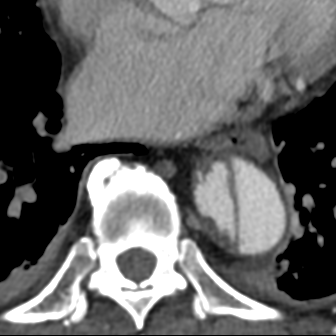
Axial CT angiography image of the chest.
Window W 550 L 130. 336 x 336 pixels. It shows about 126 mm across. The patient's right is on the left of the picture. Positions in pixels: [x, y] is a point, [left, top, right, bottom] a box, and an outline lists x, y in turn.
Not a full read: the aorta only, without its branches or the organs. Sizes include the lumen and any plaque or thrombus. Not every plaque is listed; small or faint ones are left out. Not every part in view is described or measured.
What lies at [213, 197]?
True lumen of the descending aorta.
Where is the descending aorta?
[196, 159, 284, 253].
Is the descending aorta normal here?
Dissected, with a true and a false lumen.
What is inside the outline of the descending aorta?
True lumen: outline [216, 163, 224, 163, 227, 170, 227, 188, 233, 201, 233, 236, 225, 228, 221, 229, 211, 215, 205, 215, 196, 202, 198, 184, 207, 179], along the right wall. False lumen: outline [234, 159, 241, 159, 259, 170, 279, 195, 275, 204, 283, 204, 283, 232, 279, 238, 272, 240, 272, 246, 263, 251, 243, 253, 239, 249], on the left side, about 260 HU.
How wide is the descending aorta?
Short axis about 27 mm (oblique cut).